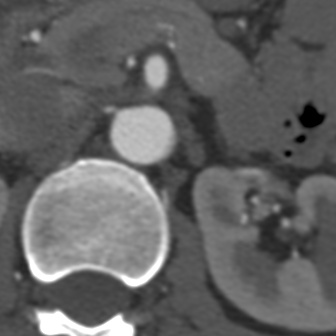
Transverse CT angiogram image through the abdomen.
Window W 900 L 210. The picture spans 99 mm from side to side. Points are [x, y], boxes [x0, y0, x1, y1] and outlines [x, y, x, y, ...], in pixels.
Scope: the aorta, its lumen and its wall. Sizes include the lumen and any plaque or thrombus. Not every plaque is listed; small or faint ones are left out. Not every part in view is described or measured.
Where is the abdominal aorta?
Outline [132, 107, 158, 107, 169, 116, 174, 144, 164, 158, 130, 162, 113, 148, 111, 123, 121, 109].
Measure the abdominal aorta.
20 x 16 mm.
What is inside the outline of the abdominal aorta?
Contrast-filled lumen: about 420 HU.
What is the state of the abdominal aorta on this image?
Single lumen, without aneurysm or stenosis.